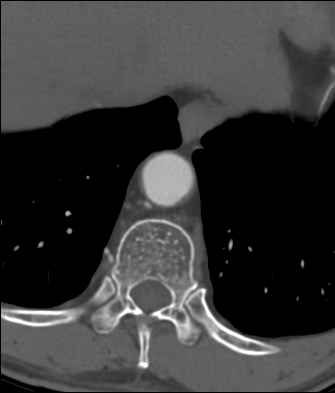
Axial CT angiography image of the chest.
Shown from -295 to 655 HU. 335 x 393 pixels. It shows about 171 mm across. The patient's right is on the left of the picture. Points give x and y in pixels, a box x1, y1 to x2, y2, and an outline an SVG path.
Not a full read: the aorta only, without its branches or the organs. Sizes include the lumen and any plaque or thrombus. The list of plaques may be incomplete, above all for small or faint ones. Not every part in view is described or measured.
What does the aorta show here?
Descending thoracic aorta x1=139 y1=152 x2=193 y2=206: no aneurysm, dissection or stenosis, about 28 mm across. Patent lumen: near 370 HU.